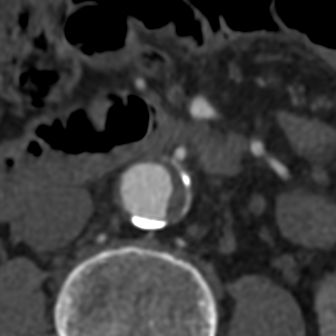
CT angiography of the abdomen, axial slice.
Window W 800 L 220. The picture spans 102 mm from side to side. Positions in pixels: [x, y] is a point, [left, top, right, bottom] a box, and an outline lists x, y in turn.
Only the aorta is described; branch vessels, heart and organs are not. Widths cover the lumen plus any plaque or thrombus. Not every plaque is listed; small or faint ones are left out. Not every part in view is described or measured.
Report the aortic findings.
Abdominal aorta: outline [156, 155, 174, 159, 190, 177, 190, 204, 176, 222, 158, 229, 141, 229, 129, 219, 123, 204, 123, 175]
- finding: thickened wall, lumen only mildly narrowed
- size: measuring 23 by 21 mm
- contrast-filled lumen: outline [139, 164, 156, 164, 168, 173, 170, 195, 165, 213, 143, 215, 125, 206, 123, 175], on the right side, 55% of the cross-section, about 320 HU
- non-calcified plaque or thrombus: outline [172, 169, 183, 184, 183, 204, 173, 223, 165, 216], on the left side, about 50 HU
- calcified plaque: [139, 222], along the posterior wall; [186, 180], on the left anterior side